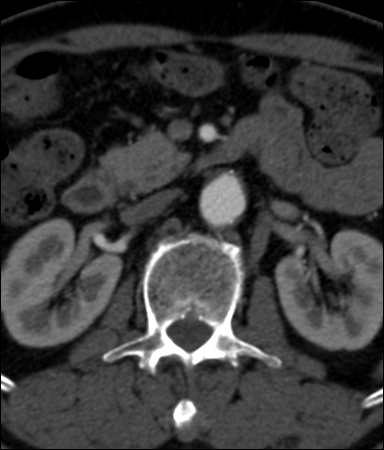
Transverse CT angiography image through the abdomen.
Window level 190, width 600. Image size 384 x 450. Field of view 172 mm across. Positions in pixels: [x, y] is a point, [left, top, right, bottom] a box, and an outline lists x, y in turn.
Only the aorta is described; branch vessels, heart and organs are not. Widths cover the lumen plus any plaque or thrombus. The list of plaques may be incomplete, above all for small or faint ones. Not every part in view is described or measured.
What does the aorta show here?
Abdominal aorta [201, 174, 243, 225]: single lumen, without aneurysm or stenosis, 23 x 19 mm.